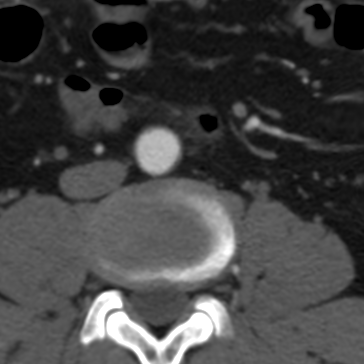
Axial CT angiogram image of the abdomen.
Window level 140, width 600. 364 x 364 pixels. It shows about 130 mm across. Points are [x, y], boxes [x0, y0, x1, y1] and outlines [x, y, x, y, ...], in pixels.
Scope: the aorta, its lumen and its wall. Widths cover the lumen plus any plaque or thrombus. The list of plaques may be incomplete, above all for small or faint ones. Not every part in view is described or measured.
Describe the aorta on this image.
Abdominal aorta: [139, 130, 177, 172]
- finding: not aneurysmal, dissected or narrowed
- size: diameter about 15 mm